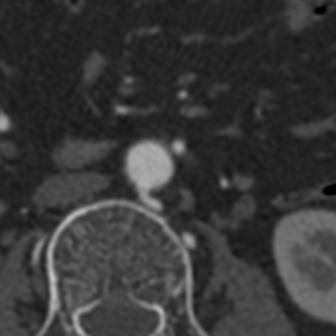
Axial CT angiography image of the abdomen.
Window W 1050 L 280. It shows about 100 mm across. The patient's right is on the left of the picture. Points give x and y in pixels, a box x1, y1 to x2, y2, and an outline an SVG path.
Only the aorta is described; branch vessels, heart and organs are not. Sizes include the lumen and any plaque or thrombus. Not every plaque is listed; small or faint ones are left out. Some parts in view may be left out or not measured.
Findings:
Abdominal aorta x1=129 y1=143 x2=170 y2=187: no aneurysm, dissection or stenosis, diameter about 13 mm.
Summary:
No aneurysm, dissection or stenosis here.